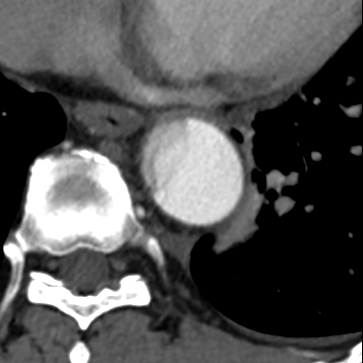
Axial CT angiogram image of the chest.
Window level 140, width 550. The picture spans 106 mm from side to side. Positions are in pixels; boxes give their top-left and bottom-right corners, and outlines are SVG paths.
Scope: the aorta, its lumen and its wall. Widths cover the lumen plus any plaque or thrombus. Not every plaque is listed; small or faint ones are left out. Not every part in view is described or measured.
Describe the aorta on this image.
Descending thoracic aorta outline M186 118L212 122L231 143L250 176L256 213L252 224L238 236L217 239L196 225L171 216L154 199L145 179V148L152 132Z: dissected, with a true and a false lumen, measuring 40 by 27 mm. True lumen: (x=169, y=148), along the right anterior wall. False lumen: outline M189 118L212 122L224 134L238 155L243 174L233 209L205 225L185 223L155 200L177 178L191 153Z, near 330 HU. Non-calcified wall material: outline M246 174L256 198L252 224L230 239L205 234L202 226L214 224L234 209Z, along the left posterior wall.